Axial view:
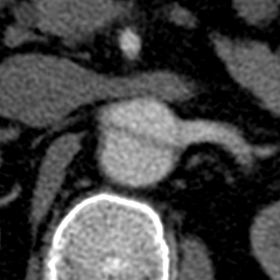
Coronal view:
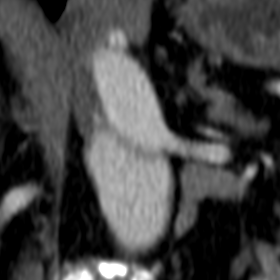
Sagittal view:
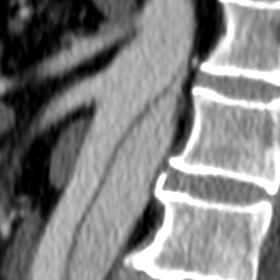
Enlarged CT angiogram views of one spot on the aorta in three planes.
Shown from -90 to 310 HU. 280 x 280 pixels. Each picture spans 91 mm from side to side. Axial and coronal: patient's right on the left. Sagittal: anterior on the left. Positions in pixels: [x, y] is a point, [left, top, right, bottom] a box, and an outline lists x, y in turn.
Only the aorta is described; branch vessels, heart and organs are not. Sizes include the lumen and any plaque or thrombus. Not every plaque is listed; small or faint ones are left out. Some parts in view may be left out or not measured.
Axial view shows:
Aorta: [102, 99, 181, 184]
- finding: dissection
- size: measuring 29 by 25 mm
- true lumen: outline [133, 99, 154, 99, 162, 103, 181, 126, 179, 144, 161, 146, 156, 141, 135, 137, 125, 127, 115, 127, 110, 115, 122, 101], along the anterior wall, near 180 HU
- false lumen: outline [108, 128, 124, 128, 139, 140, 156, 142, 171, 153, 172, 164, 152, 182, 131, 184, 117, 180, 102, 163], on the posterior side, about 160 HU
IMPRESSION
Dissection of the aorta.